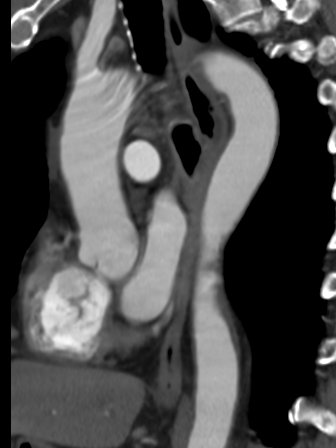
Oblique sagittal (candy-cane) CT angiogram reformat of the thoracic aorta.
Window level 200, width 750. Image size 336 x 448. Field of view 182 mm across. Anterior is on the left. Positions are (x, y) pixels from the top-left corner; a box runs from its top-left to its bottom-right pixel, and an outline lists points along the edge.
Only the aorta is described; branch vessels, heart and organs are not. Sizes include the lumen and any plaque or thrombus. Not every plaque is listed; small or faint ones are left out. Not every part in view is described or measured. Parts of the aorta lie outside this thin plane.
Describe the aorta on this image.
Ascending aorta (60, 63)-(143, 259): no aneurysm, dissection or stenosis, greatest width here about 32 mm.
Aorta from the arch to the diaphragm outline (217, 54) (241, 61) (262, 79) (279, 129) (264, 172) (214, 249) (220, 258) (206, 261) (223, 270) (214, 283) (225, 297) (239, 357) (225, 443) (188, 447) (197, 415) (191, 309) (205, 249) (203, 209) (216, 160) (236, 129) (220, 100) (224, 92) (207, 75) (207, 57): not aneurysmal, dissected or narrowed, up to about 24 mm wide on this picture. Non-calcified wall material: outline (208, 262) (217, 264) (223, 272) (217, 275) (212, 270) (208, 272) (203, 270) (202, 265); outline (214, 285) (218, 286) (218, 292) (225, 297) (225, 312) (228, 313) (231, 327) (234, 330) (237, 352) (233, 348) (226, 324) (216, 309); (224, 99).